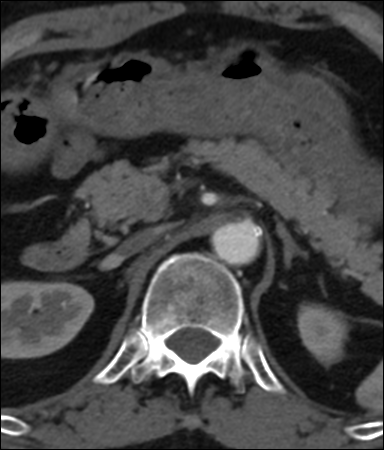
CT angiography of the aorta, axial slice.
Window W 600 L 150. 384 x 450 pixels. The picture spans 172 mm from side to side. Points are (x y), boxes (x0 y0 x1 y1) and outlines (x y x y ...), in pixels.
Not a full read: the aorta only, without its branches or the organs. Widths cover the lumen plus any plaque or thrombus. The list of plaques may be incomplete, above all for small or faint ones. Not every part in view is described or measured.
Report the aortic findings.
Aorta (212 215 263 266): no aneurysm, dissection or stenosis, diameter about 23 mm. Patent lumen: outline (243 222 248 224 257 239 254 254 245 261 228 261 222 258 216 249 215 232 228 225), about 260 HU. Non-calcified plaque or thrombus: (231 221), on the right anterior side; (258 253), on the left posterior side.